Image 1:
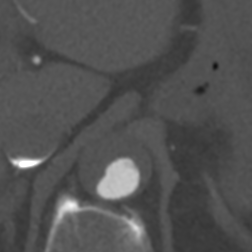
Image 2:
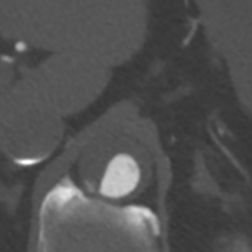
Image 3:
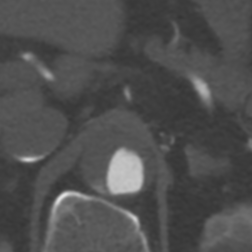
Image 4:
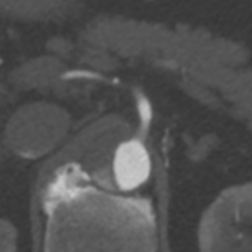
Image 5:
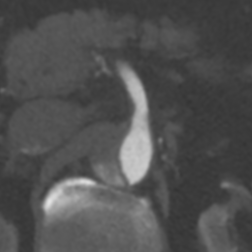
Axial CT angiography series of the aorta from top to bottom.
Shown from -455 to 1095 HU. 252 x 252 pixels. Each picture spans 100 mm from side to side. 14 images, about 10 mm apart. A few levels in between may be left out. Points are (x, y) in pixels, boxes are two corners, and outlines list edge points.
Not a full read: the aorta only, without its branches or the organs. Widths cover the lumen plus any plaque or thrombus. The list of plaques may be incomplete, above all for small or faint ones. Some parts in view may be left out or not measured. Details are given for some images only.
Image 1. Aorta (79, 130)-(150, 202): dissected, with a true and a false lumen, about 29 mm across. True lumen: (121, 178), on the posterior side. False lumen: (111, 147), along the anterior wall, about 50 HU.
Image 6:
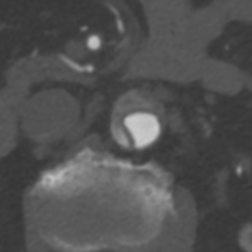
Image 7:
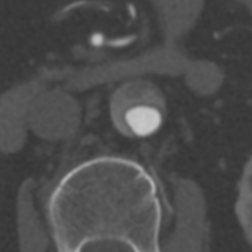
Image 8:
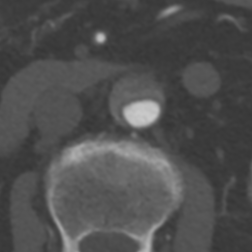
Image 6. Abdominal aorta (107, 88)-(164, 148): dissected, with a true and a false lumen, measuring 25 by 22 mm. True lumen: (120, 136), on the right posterior side; (145, 130), on the left posterior side. False lumen: (138, 100), on the anterior side, about 140 HU.
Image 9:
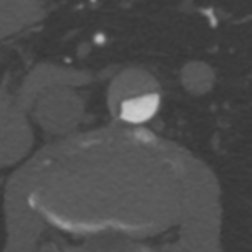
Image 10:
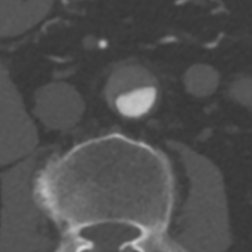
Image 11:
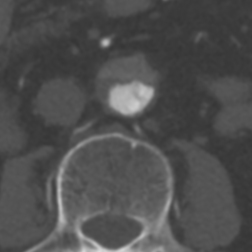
Image 11. Abdominal aorta (97, 58)-(157, 117): dissection, about 24 mm across. True lumen: (123, 98), on the posterior side. False lumen: (119, 71), along the anterior wall, about 110 HU.
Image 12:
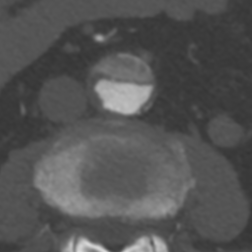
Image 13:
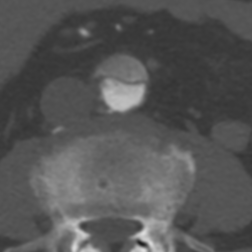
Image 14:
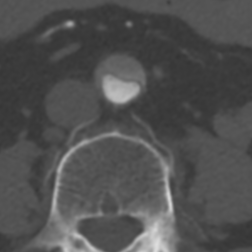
Image 14. Abdominal aorta (94, 53)-(147, 104): dissected, with a true and a false lumen, about 21 mm across. True lumen: (118, 90), along the posterior wall. False lumen: (125, 66), along the anterior wall, about 140 HU.
Impression:
Dissection of the aorta, seen from images 1 to 14, widest on image 1 (short axis about 29 mm).